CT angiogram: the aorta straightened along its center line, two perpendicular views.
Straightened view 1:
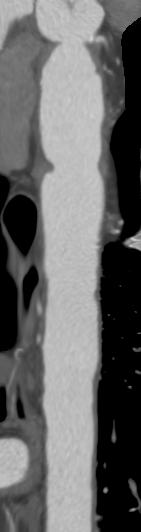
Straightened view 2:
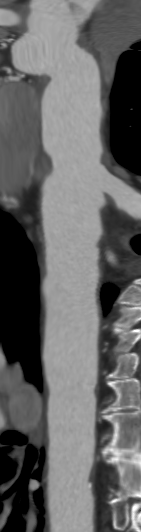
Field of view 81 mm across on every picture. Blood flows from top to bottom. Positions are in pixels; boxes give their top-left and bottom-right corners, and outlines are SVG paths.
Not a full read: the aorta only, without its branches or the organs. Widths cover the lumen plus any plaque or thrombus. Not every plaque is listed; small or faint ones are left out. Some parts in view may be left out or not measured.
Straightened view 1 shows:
Aorta from the ascending part to the descending thoracic part x1=35 y1=0 x2=107 y2=531: mild dilatation in the descending part. Non-calcified plaque or thrombus: outline M39 141L44 156L53 165V169L48 170L43 175L41 185L37 183L39 175L35 174Z; outline M96 39L100 64L103 66L102 76L97 73L95 60L90 55L88 48L93 43V40Z; outline M97 365L100 369L95 390L97 421L94 422L92 385Z.
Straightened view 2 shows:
Aorta from the ascending part to the descending thoracic part x1=0 y1=0 x2=123 y2=531: mildly dilated in the ascending part and in the descending part, up to about 42 mm wide on this picture. Non-calcified plaque or thrombus: (x=23, y=11); (x=42, y=164).
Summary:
Mild dilatation of the ascending aorta and descending thoracic aorta. Atherosclerosis, with non-calcified plaque or thrombus.